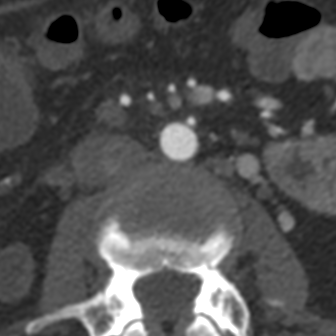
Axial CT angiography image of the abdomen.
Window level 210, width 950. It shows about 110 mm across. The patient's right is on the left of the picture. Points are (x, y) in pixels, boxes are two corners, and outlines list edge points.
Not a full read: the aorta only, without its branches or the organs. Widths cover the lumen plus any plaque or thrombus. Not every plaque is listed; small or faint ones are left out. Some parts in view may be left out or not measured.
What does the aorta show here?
Abdominal aorta (164, 127)-(194, 156): unremarkable, 11 x 10 mm. Lumen: about 470 HU.